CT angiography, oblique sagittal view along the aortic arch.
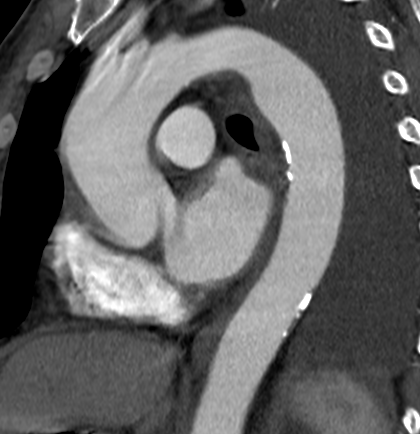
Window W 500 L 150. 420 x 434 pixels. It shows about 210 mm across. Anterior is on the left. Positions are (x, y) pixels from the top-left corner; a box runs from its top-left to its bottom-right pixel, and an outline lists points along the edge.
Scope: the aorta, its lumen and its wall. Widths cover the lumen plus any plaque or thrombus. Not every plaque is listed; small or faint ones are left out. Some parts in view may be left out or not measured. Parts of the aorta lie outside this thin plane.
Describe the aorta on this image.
Aorta from the ascending part to the descending thoracic part: outline (225, 26) (250, 28) (277, 41) (328, 91) (343, 147) (343, 207) (318, 291) (263, 371) (240, 433) (192, 433) (224, 330) (278, 240) (285, 202) (281, 139) (249, 81) (230, 68) (195, 78) (164, 106) (148, 137) (150, 167) (142, 185) (82, 192) (63, 159) (62, 134) (95, 56)
- finding: wider than usual in the ascending part and in the descending part
- size: up to about 42 mm wide on this picture
- non-calcified plaque or thrombus: (286, 168); (286, 185); (315, 290)
- calcified plaque: (286, 147); (289, 175); (304, 303)